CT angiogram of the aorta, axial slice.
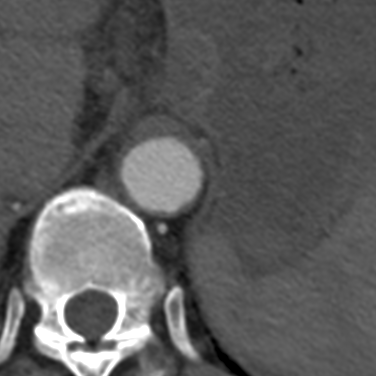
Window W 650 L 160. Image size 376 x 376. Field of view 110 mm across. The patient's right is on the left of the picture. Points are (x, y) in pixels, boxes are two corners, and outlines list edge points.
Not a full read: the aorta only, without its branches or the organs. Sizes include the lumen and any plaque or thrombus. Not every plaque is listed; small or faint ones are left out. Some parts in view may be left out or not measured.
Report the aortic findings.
[{"segment": "aorta", "location": "(120, 134)-(199, 214)", "finding": "not aneurysmal, dissected or narrowed", "size": "diameter about 24 mm", "lumen": "outline (165, 138) (188, 149) (197, 162) (199, 186) (179, 208) (150, 209) (129, 193) (122, 169) (134, 148)"}]